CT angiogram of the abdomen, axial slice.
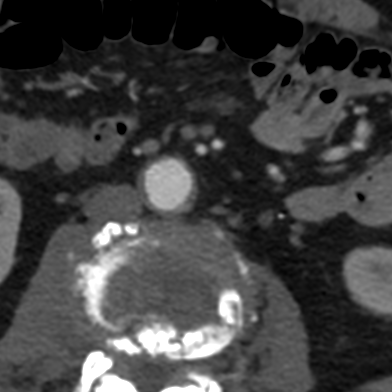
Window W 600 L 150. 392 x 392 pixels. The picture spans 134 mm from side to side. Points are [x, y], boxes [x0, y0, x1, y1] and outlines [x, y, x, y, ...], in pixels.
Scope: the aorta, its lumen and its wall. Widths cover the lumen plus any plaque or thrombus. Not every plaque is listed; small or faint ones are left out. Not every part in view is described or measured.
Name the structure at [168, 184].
Patent lumen of the abdominal aorta.
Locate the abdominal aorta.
[147, 162, 189, 208].
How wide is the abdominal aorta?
About 16 mm across.
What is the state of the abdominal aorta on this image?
Not aneurysmal, dissected or narrowed.
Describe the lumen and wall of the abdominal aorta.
Patent lumen: near 260 HU.